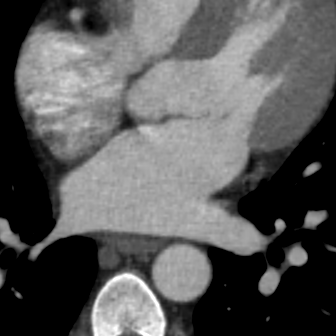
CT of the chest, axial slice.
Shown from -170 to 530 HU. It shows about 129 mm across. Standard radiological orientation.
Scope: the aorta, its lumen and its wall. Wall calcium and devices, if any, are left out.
In view: ascending aorta and descending thoracic aorta.
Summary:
This is an arterial-phase CT angiogram. Attenuation in the aorta is near 270 HU. Normal aorta.